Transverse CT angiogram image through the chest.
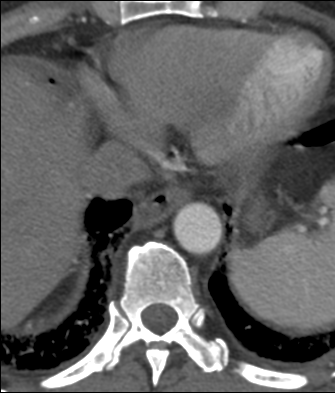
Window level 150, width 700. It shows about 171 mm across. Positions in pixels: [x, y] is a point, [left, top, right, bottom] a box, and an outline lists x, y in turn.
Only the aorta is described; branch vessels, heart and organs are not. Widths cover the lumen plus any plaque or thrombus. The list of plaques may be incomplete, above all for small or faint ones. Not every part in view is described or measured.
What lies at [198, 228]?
Contrast-filled lumen of the descending thoracic aorta.
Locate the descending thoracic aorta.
[174, 204, 220, 252].
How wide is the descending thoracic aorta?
Measuring 26 by 23 mm.
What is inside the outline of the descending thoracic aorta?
Contrast-filled lumen: near 280 HU.
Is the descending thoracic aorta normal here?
Single lumen, without aneurysm or stenosis.